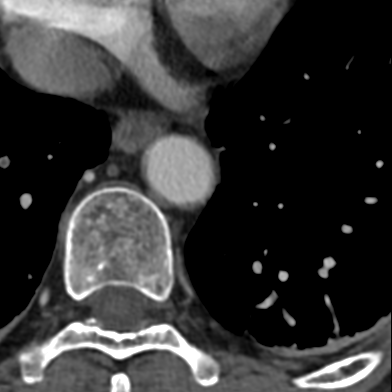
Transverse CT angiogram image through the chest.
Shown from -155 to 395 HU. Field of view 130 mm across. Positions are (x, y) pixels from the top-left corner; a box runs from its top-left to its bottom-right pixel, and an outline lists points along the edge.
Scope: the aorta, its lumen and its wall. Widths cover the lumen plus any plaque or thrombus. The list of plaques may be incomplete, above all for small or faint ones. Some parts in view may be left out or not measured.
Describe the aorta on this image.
Descending thoracic aorta: (149, 138)-(209, 202)
- finding: not aneurysmal, dissected or narrowed
- size: 23 x 19 mm
- lumen: about 200 HU